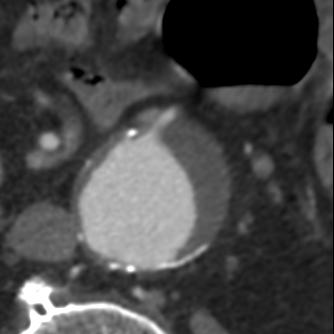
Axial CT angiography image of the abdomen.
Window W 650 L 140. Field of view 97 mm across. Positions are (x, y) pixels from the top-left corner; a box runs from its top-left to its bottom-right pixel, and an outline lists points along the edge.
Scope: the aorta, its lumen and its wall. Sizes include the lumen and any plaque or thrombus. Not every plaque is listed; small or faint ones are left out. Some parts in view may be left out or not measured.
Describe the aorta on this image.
Abdominal aorta outline (146, 122) (180, 124) (197, 131) (221, 157) (228, 176) (228, 203) (218, 227) (181, 264) (155, 271) (109, 268) (87, 243) (72, 236) (75, 189) (84, 166) (111, 142) (118, 127) (137, 127): aneurysm, measuring 48 by 41 mm. Contrast-filled lumen: outline (152, 128) (186, 173) (193, 192) (195, 220) (189, 237) (177, 252) (158, 257) (154, 268) (136, 269) (128, 261) (121, 261) (119, 255) (103, 257) (82, 238) (79, 196) (91, 173) (125, 136) (138, 138). Non-calcified wall material: outline (109, 144) (112, 149) (90, 173) (83, 189) (77, 190) (84, 166), on the right anterior side; (141, 129), on the anterior side; outline (163, 124) (180, 124) (197, 131) (223, 162) (228, 176) (228, 203) (221, 222) (208, 237) (191, 234) (196, 220) (194, 192) (187, 173) (157, 136) (157, 128), on the left anterior side. Wall calcification: (130, 268), along the right posterior wall.